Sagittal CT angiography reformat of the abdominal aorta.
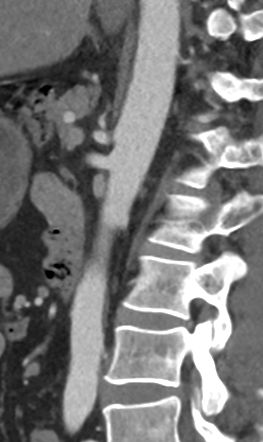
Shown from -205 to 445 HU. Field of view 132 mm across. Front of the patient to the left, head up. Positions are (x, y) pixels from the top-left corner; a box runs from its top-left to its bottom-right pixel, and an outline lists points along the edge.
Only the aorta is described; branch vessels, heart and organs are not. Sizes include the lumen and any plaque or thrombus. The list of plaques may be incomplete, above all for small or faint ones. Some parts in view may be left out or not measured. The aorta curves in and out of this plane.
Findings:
Aorta from the descending thoracic part to the abdominal part outline (141, 0) (177, 2) (172, 88) (127, 220) (105, 237) (103, 297) (109, 305) (94, 400) (84, 418) (64, 418) (71, 307) (85, 260) (101, 244) (111, 176) (103, 167) (115, 148) (134, 78): not aneurysmal, dissected or narrowed, up to about 21 mm wide on this picture. Non-calcified wall material: (95, 255); (106, 304).
IMPRESSION
No aneurysm, dissection or stenosis here. Atherosclerosis, with non-calcified plaque or thrombus.